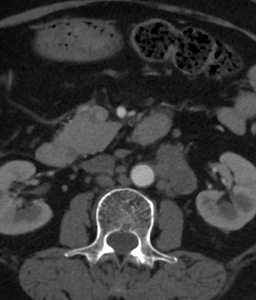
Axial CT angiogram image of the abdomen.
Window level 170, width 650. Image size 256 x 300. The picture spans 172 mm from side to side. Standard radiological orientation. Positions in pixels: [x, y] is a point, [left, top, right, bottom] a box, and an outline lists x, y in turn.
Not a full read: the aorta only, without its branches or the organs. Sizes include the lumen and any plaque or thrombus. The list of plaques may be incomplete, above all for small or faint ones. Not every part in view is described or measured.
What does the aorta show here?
Abdominal aorta: [131, 165, 153, 185]
- finding: no aneurysm, dissection or stenosis
- size: diameter about 15 mm
- lumen: about 270 HU